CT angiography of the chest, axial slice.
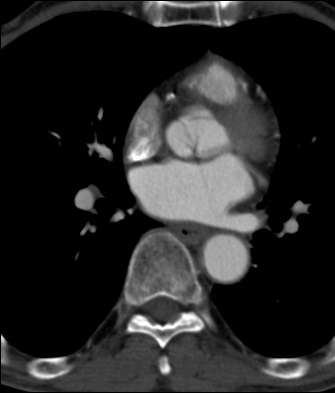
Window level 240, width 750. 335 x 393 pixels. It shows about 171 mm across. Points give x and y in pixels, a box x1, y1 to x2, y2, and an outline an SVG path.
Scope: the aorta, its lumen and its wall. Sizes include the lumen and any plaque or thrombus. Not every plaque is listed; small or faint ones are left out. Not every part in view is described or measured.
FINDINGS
Descending aorta outline M219 234L236 237L247 249V267L243 274L233 281H215L206 274L200 263L203 246L208 240Z: single lumen, without aneurysm or stenosis, measuring 25 by 25 mm.
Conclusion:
No aneurysm, dissection or stenosis here.